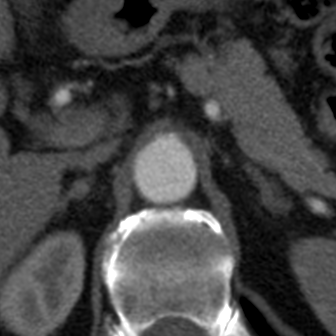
Transverse CT angiography image through the aorta.
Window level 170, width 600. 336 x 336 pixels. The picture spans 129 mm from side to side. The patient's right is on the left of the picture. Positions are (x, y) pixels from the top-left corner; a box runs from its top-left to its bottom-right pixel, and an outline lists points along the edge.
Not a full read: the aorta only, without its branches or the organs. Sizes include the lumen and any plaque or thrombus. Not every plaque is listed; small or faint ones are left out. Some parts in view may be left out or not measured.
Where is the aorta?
(136, 133)-(194, 200).
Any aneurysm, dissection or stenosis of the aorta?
Not aneurysmal, dissected or narrowed.
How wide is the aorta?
Diameter about 24 mm.
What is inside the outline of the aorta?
Contrast-filled lumen: near 260 HU.